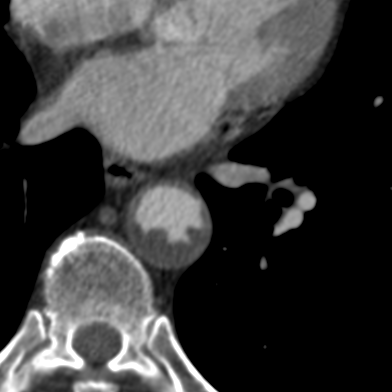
Transverse CT angiogram image through the chest.
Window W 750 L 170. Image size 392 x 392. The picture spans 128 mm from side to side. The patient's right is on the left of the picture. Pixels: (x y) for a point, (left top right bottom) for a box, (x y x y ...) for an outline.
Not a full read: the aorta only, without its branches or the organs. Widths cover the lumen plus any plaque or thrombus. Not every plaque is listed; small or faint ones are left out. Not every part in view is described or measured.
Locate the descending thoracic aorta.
Outline (158 184 182 186 202 200 206 217 204 240 193 255 177 263 160 263 144 255 129 230 133 203 142 192).
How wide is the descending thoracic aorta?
26 x 25 mm.
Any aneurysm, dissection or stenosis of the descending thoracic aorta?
Not aneurysmal, dissected or narrowed.
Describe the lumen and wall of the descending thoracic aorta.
Contrast-filled lumen: (175 208), on the anterior side. Non-calcified wall material: (155 245), on the posterior side.